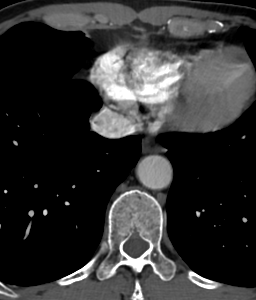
Transverse CT angiogram image through the aorta.
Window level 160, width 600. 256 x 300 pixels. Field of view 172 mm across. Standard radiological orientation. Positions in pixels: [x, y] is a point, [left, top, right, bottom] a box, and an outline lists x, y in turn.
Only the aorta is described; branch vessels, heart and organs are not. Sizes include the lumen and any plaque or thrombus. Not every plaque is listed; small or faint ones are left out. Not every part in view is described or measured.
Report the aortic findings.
Aorta [139, 156, 170, 187]: no aneurysm, dissection or stenosis, 22 x 21 mm. Patent lumen: about 220 HU.